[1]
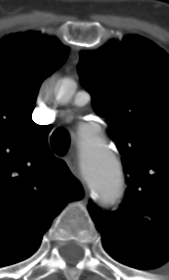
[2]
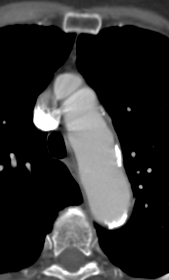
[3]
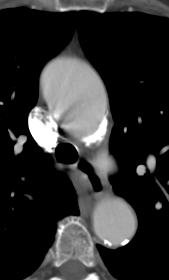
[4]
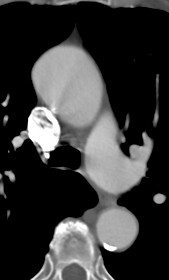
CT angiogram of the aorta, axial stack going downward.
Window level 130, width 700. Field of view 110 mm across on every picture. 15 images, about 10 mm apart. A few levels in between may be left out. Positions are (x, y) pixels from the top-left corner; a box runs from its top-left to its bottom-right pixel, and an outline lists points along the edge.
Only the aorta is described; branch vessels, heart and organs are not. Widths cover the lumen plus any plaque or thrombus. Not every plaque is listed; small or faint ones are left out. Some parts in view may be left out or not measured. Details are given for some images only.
Image 3. Ascending aorta (42, 55)-(106, 142): borderline calibre; not dissected or narrowed, about 38 mm wide, cut at a slant. Calcified plaque: (103, 125), along the left posterior wall. Descending thoracic aorta (90, 197)-(137, 245): wider than usual, measuring 32 by 30 mm. Patent lumen: (113, 221). Calcified plaque: (106, 241), along the posterior wall; (126, 241), on the left posterior side.
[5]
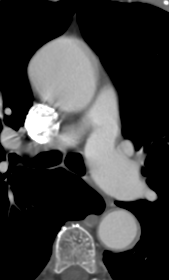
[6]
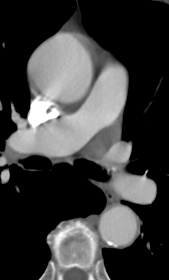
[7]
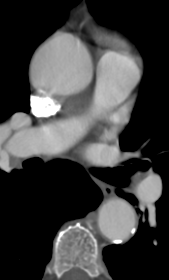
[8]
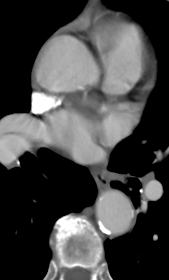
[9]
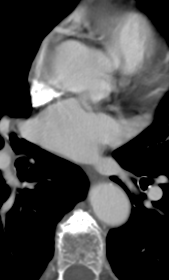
Image 6. Ascending aorta (29, 34)-(93, 105): wider than usual, diameter about 44 mm. Descending thoracic aorta (96, 204)-(141, 249): no aneurysm, dissection or stenosis, about 30 mm across. Patent lumen: (118, 225). Non-calcified wall material: (137, 233), along the left wall. Calcified plaque: (110, 243), along the right posterior wall.
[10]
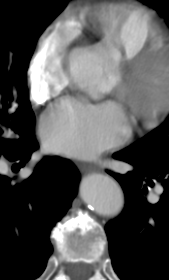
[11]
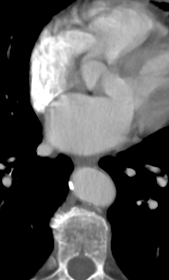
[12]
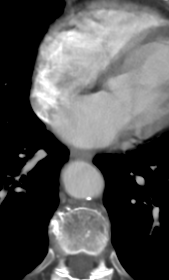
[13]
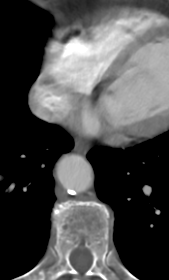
Image 12. Descending thoracic aorta (64, 162)-(100, 199): no aneurysm, dissection or stenosis, short axis about 23 mm (oblique cut). Calcified plaque: (88, 198), along the posterior wall.
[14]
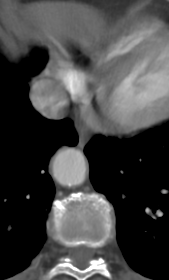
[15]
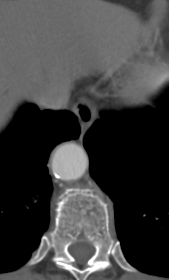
Image 15. Aorta (48, 143)-(87, 182): not aneurysmal, dissected or narrowed, diameter about 26 mm. Patent lumen: (69, 162). Non-calcified wall material: (50, 161), along the right wall. Calcified plaque: (57, 176), on the right posterior side.
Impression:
Mild dilatation of the ascending aorta and descending thoracic aorta, seen from images 3 to 6. No dissection or stenosis on these images. Atherosclerosis, with calcified and non-calcified wall material.